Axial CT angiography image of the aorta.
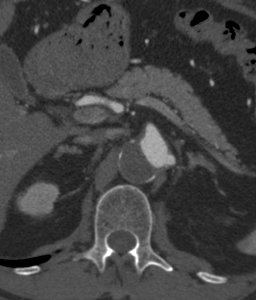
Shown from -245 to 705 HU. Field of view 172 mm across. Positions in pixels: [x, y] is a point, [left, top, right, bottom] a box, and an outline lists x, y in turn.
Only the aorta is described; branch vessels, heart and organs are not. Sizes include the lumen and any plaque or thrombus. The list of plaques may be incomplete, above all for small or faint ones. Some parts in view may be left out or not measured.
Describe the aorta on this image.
Aorta [120, 136, 167, 181]: dissection, with two lumens, measuring 35 by 28 mm. True lumen: [155, 150], on the left anterior side, about 370 HU. False lumen: outline [137, 141, 139, 141, 141, 150, 146, 159, 159, 169, 156, 173, 142, 181, 135, 181, 127, 177, 122, 171, 120, 162, 124, 148, 130, 143, 133, 144], on the right posterior side, near 30 HU.